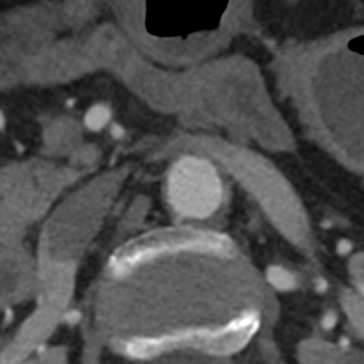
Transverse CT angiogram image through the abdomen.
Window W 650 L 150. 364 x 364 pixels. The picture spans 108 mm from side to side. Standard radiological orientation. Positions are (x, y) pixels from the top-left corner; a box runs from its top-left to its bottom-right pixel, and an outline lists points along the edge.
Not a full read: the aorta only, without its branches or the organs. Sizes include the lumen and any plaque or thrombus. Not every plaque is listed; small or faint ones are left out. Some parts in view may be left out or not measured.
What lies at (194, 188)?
Contrast-filled lumen of the abdominal aorta.
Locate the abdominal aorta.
(161, 151)-(230, 224).
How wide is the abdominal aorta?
22 x 21 mm.
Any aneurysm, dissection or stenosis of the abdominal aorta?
No aneurysm, dissection or stenosis.
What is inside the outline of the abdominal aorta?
Contrast-filled lumen: outline (182, 155) (204, 157) (216, 167) (224, 199) (211, 215) (180, 218) (168, 201) (168, 173), near 240 HU. Non-calcified plaque or thrombus: outline (212, 156) (230, 176) (228, 198) (224, 196) (217, 167) (210, 162), on the left anterior side.